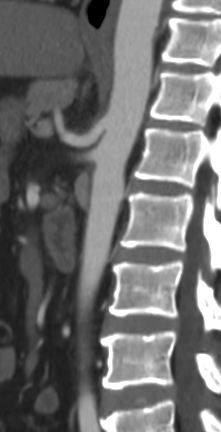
CT angiogram of the abdomen, sagittal view.
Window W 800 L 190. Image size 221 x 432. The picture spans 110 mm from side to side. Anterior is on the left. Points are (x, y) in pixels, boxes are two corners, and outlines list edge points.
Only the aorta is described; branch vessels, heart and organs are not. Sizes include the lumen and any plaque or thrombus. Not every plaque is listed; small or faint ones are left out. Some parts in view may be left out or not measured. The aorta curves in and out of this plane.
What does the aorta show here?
[{"segment": "aorta from the descending thoracic part to the abdominal part", "location": "outline (123, 0) (162, 1) (151, 39) (149, 89) (141, 122) (123, 166) (123, 195) (109, 248) (92, 291) (84, 294) (85, 237) (96, 169) (96, 162) (89, 154) (104, 135) (95, 126) (108, 113) (111, 103) (115, 36)", "finding": "unremarkable", "size": "up to about 19 mm wide on this picture"}]